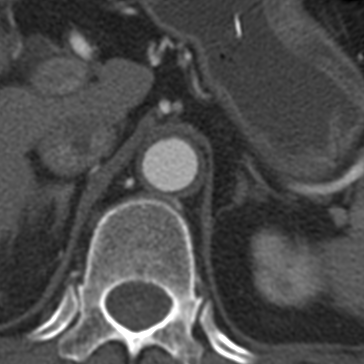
Axial CT angiography image of the aorta.
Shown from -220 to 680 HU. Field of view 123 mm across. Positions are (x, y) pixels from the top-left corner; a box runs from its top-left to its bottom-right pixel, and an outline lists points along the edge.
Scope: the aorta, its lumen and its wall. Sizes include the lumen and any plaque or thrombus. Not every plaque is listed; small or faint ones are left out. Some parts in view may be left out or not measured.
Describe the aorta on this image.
Aorta: (143, 139)-(195, 189)
- finding: no aneurysm, dissection or stenosis
- size: 18 x 17 mm